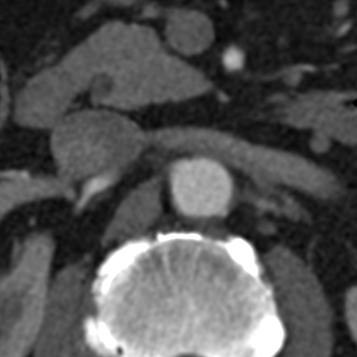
CT angiography of the abdomen, axial slice.
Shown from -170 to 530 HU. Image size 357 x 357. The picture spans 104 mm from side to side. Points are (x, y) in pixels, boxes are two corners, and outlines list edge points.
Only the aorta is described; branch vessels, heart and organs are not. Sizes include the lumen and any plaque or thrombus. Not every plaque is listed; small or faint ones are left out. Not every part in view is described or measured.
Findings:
Abdominal aorta (173, 160)-(230, 214): single lumen, without aneurysm or stenosis, about 17 mm across.
Summary:
No aneurysm, dissection or stenosis here.